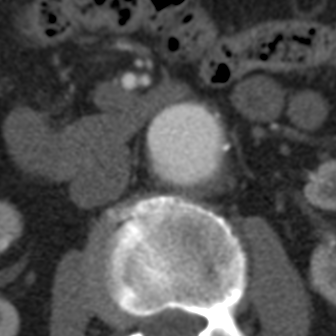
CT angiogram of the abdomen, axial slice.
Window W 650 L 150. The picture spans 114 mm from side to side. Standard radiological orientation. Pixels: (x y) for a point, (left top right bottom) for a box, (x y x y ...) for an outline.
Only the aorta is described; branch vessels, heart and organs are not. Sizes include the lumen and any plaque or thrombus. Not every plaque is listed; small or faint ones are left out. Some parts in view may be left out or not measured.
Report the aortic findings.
[{"segment": "abdominal aorta", "location": "outline (179 104 216 110 227 127 229 173 212 190 177 190 167 186 155 172 149 130 163 110)", "finding": "aneurysm", "size": "diameter about 30 mm", "contrast-filled lumen": "outline (179 104 202 106 214 116 223 144 217 166 211 173 187 184 165 178 155 169 149 145 153 120 163 110)", "non-calcified plaque or thrombus": "outline (226 152 230 153 229 173 216 188 187 192 164 183 165 179 184 186 195 183 211 175 218 166 218 156), along the left posterior wall"}]